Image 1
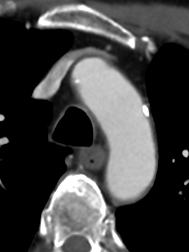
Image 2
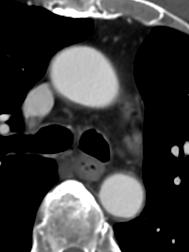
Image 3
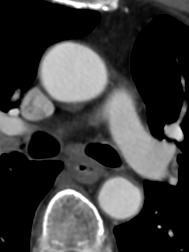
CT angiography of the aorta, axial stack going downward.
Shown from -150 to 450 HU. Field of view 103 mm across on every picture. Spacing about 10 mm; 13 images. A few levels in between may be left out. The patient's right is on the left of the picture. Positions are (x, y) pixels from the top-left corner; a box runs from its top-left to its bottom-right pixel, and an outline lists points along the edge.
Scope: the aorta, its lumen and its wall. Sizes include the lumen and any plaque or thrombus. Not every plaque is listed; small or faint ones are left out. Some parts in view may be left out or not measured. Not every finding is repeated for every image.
Image 2. Ascending aorta outline (79, 46) (86, 46) (100, 53) (115, 75) (117, 92) (115, 97) (105, 105) (91, 106) (71, 100) (54, 86) (51, 77) (51, 67) (54, 60) (64, 50): no aneurysm, dissection or stenosis, about 30 mm wide, cut at a slant. Descending thoracic aorta outline (114, 175) (132, 177) (138, 182) (142, 190) (140, 205) (131, 216) (118, 216) (109, 212) (99, 198) (103, 184): single lumen, without aneurysm or stenosis, measuring 24 by 23 mm.
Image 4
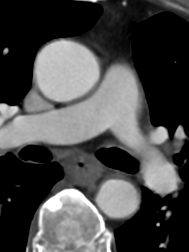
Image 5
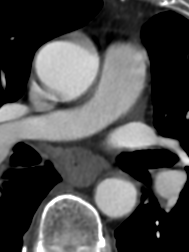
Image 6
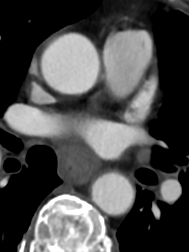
Image 4. Ascending aorta outline (60, 40) (71, 41) (83, 46) (92, 54) (98, 68) (98, 78) (92, 86) (83, 94) (70, 100) (54, 100) (46, 96) (38, 85) (35, 75) (35, 63) (38, 54) (49, 44): no aneurysm, dissection or stenosis, about 34 mm across. Descending thoracic aorta outline (109, 180) (120, 180) (132, 186) (137, 201) (137, 207) (132, 212) (119, 217) (110, 216) (97, 203) (97, 196) (101, 187): no aneurysm, dissection or stenosis, 22 x 20 mm.
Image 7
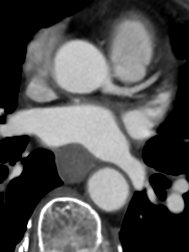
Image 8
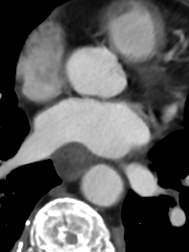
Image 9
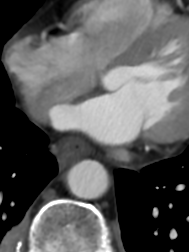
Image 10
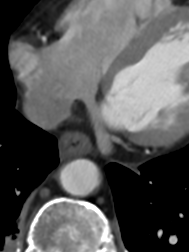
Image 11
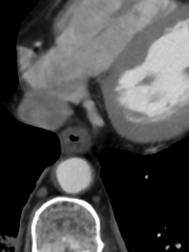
Image 9. Descending thoracic aorta outline (82, 161) (97, 162) (105, 171) (106, 186) (94, 197) (79, 196) (71, 190) (70, 172): no aneurysm, dissection or stenosis, 21 x 20 mm.
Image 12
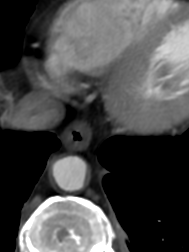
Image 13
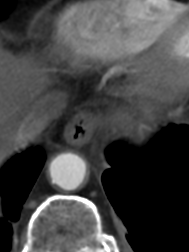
Image 12. Aorta outline (65, 157) (77, 157) (84, 163) (82, 184) (77, 189) (64, 189) (56, 181) (54, 165): single lumen, without aneurysm or stenosis, diameter about 18 mm.
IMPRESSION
No aneurysm, dissection or stenosis on these images. Atherosclerosis, with calcified plaque.